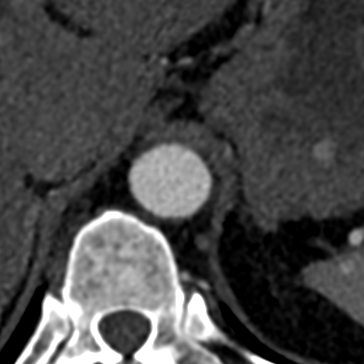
Axial CT angiography image of the aorta.
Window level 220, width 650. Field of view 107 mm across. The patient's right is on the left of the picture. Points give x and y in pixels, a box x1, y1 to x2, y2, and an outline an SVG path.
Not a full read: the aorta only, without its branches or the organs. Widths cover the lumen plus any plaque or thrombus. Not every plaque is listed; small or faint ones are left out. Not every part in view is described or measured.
Findings:
Aorta x1=131 y1=144 x2=210 y2=216: not aneurysmal, dissected or narrowed, diameter about 22 mm. Patent lumen: about 320 HU.
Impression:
No aneurysm, dissection or stenosis here.